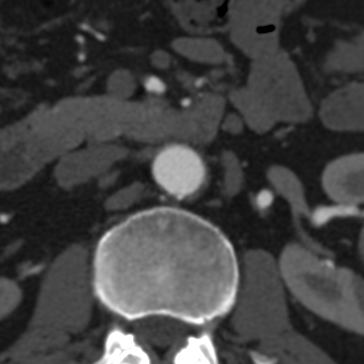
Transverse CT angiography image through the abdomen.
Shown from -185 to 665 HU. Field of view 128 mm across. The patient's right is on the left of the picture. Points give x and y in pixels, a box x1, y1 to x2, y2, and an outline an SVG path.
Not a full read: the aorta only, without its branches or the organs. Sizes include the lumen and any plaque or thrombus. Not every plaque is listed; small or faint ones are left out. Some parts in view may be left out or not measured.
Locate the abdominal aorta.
x1=153 y1=145 x2=206 y2=197.
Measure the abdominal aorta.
Measuring 21 by 17 mm.
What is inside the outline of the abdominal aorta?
Contrast-filled lumen: near 410 HU.
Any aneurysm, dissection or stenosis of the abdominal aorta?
Not aneurysmal, dissected or narrowed.